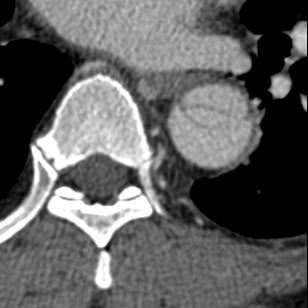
CT angiogram of the chest, axial slice.
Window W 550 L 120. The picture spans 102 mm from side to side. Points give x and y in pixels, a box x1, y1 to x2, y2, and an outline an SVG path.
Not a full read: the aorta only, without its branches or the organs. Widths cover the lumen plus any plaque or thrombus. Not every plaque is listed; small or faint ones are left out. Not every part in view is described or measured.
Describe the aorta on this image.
Descending aorta outline M206 85L231 87L240 96L250 120L246 145L224 165H199L187 159L177 149L169 127V118L183 98L192 89Z: dissected, with a true and a false lumen, about 27 mm across. True lumen: (x=224, y=103), on the anterior side, about 190 HU. False lumen: outline M175 108L182 112L188 110L210 126H222L233 120L249 122L248 141L242 151L224 165H199L187 159L175 145L169 127Z, along the posterior wall, near 200 HU.